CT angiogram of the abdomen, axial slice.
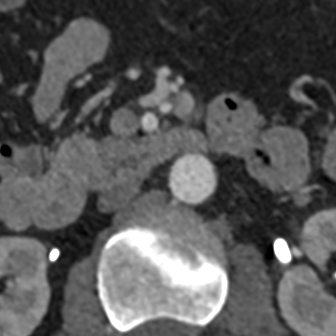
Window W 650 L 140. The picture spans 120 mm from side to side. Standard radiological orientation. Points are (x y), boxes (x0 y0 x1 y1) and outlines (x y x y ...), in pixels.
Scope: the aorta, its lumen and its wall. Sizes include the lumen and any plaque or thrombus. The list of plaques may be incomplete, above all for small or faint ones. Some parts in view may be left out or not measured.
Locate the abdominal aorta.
Outline (185 155 199 155 212 166 212 191 200 201 180 199 170 186 172 168).
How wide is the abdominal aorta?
About 16 mm across.
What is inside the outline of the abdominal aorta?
Contrast-filled lumen: near 270 HU.
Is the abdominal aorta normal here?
Not aneurysmal, dissected or narrowed.